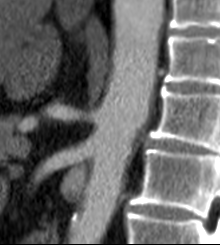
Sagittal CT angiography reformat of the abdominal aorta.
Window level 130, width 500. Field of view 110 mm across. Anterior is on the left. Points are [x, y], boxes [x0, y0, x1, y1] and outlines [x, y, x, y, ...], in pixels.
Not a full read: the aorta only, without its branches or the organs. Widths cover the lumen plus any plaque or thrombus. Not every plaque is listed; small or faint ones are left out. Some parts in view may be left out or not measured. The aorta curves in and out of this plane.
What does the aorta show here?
Aorta from the descending thoracic part to the abdominal part outline [111, 0, 162, 0, 154, 101, 131, 159, 126, 160, 126, 179, 102, 241, 64, 243, 87, 181, 90, 135, 114, 58]: not aneurysmal, dissected or narrowed, greatest width here about 24 mm. Non-calcified plaque or thrombus: [69, 234]; outline [82, 194, 85, 195, 84, 208, 82, 216, 79, 217, 75, 210]; [90, 170]. Wall calcification: [74, 218].